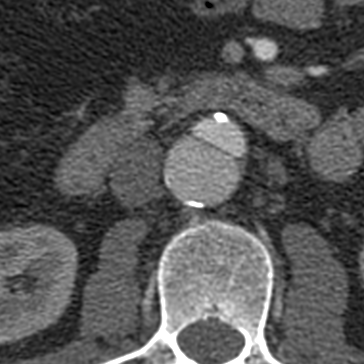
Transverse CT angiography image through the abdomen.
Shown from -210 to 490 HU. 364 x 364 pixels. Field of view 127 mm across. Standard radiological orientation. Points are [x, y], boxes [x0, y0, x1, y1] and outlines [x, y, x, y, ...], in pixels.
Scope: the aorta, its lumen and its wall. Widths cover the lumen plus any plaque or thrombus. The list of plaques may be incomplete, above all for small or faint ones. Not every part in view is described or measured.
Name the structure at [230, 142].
True lumen of the abdominal aorta.
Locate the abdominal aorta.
[163, 113, 248, 208].
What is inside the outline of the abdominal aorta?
True lumen: outline [212, 118, 219, 125, 231, 123, 232, 128, 242, 132, 245, 151, 240, 156, 231, 157, 226, 150, 193, 134, 192, 128, 197, 123], on the left anterior side. False lumen: outline [188, 140, 200, 142, 205, 149, 220, 151, 235, 162, 238, 179, 227, 182, 233, 188, 220, 201, 213, 196, 209, 202, 196, 198, 187, 205, 183, 197, 174, 194, 165, 169, 174, 167, 171, 166, 174, 146], on the right posterior side, near 190 HU. Non-calcified plaque or thrombus: [240, 161], on the left side. Wall calcification: [195, 204], along the posterior wall; [220, 116], on the anterior side.
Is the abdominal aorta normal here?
Dissected, with a true and a false lumen.
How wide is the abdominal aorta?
Measuring 36 by 28 mm.